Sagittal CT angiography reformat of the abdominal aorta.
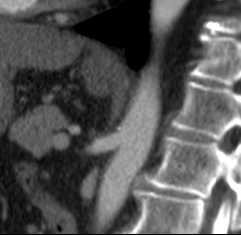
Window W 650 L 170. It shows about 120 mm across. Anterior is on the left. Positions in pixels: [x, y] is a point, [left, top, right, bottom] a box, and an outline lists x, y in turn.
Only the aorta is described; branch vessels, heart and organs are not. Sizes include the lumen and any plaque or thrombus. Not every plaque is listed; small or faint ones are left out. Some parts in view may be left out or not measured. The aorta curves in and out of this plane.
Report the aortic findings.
Descending aorta outline [152, 0, 188, 0, 181, 13, 171, 23, 167, 39, 148, 39, 149, 10]: single lumen, without aneurysm or stenosis, only partly in this plane. Patent lumen: [164, 10], about 250 HU. Non-calcified plaque or thrombus: outline [150, 13, 160, 28, 169, 27, 166, 39, 148, 39].
Aorta from the diaphragm to the abdominal part outline [143, 82, 152, 82, 155, 85, 157, 118, 152, 140, 121, 204, 108, 221, 99, 221, 97, 216, 104, 175, 118, 152, 114, 133, 129, 113, 131, 104]: not aneurysmal, dissected or narrowed, up to about 18 mm wide on this picture.